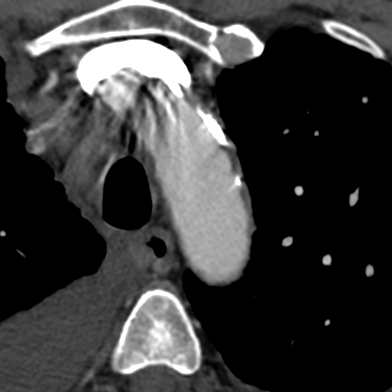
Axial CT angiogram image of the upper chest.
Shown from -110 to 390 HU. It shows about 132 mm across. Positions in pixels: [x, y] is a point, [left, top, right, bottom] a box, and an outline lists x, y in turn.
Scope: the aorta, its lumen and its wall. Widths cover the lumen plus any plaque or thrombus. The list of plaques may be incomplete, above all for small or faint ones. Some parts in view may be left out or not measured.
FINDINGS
Aortic arch outline [158, 80, 181, 82, 225, 134, 223, 152, 229, 162, 229, 172, 239, 180, 237, 196, 245, 212, 243, 257, 227, 275, 209, 275, 192, 262, 173, 205, 165, 193, 165, 183, 159, 175, 157, 157, 141, 137, 141, 127, 133, 117, 131, 101, 136, 96, 144, 96]: single lumen, without aneurysm or stenosis, seen along its length, about 23 mm in width. Lumen: about 220 HU. Wall calcification: [214, 126]; [237, 181].
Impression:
No aneurysm, dissection or stenosis here. Atherosclerosis, with aortic wall calcification.